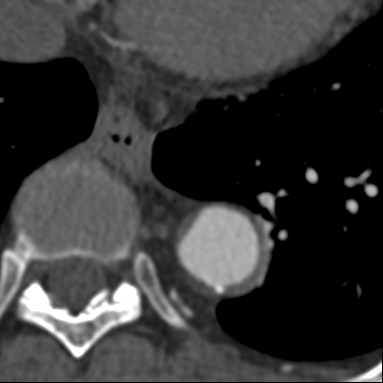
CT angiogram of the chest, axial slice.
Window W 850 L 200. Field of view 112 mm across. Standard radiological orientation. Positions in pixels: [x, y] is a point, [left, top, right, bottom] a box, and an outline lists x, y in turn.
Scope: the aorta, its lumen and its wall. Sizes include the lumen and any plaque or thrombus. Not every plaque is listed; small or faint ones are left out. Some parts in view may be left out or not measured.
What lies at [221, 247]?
Patent lumen of the descending thoracic aorta.
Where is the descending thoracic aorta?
[180, 208, 257, 290].
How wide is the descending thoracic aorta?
23 x 22 mm.
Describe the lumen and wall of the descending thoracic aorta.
Patent lumen: near 340 HU. Calcified plaque: [219, 288], on the posterior side.
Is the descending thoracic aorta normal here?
Single lumen, without aneurysm or stenosis.